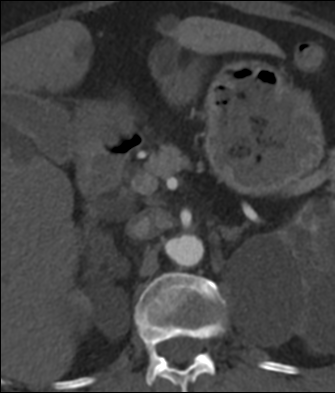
Transverse CT angiography image through the aorta.
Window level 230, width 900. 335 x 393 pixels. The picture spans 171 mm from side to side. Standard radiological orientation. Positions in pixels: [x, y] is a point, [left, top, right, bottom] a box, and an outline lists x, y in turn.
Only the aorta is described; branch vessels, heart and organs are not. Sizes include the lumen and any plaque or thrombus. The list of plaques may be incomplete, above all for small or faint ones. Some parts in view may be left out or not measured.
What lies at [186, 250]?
Patent lumen of the aorta.
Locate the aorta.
[166, 236, 202, 265].
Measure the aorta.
Measuring 19 by 15 mm.
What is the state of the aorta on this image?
Not aneurysmal, dissected or narrowed.
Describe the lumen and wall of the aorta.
Patent lumen: near 350 HU.